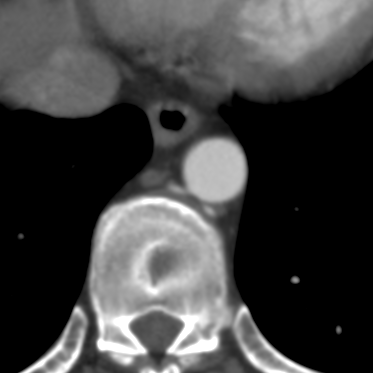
Axial CT angiogram image of the aorta.
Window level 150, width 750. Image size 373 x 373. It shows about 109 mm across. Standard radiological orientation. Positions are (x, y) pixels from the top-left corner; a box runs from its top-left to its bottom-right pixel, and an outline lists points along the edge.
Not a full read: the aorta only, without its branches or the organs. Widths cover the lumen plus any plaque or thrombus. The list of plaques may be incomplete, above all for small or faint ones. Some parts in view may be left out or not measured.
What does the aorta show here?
Aorta (184, 141)-(245, 202): normal, diameter about 18 mm. Contrast-filled lumen: near 330 HU.